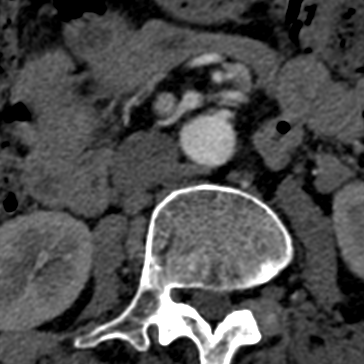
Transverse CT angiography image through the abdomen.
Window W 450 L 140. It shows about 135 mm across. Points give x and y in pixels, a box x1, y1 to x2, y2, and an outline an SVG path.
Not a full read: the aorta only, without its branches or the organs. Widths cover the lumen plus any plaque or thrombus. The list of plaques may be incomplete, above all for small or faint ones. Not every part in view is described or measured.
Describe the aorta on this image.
Abdominal aorta x1=182 y1=116 x2=231 y2=164: no aneurysm, dissection or stenosis, diameter about 18 mm.